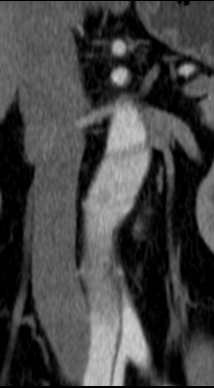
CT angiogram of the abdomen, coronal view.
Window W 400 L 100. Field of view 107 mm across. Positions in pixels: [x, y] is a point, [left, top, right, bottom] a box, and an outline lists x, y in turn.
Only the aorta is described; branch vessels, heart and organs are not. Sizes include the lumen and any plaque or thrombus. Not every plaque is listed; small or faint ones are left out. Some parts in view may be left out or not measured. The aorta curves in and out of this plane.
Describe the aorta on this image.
Abdominal aorta outline [116, 104, 130, 104, 146, 127, 147, 169, 132, 207, 110, 231, 110, 250, 121, 271, 114, 278, 124, 281, 121, 286, 145, 339, 147, 364, 85, 364, 91, 333, 90, 291, 85, 289, 83, 271, 88, 253, 85, 202, 107, 156, 113, 118, 109, 108]: dissected, with a true and a false lumen, greatest width here about 26 mm. True lumen: [127, 131]; [133, 344]. False lumen: [114, 190], about 150 HU. Non-calcified wall material: [87, 285]; outline [88, 252, 93, 255, 90, 269, 87, 268, 85, 257]; outline [108, 249, 114, 254, 112, 258, 116, 265, 114, 272, 118, 273, 113, 278, 122, 281, 121, 308, 118, 308, 116, 298, 110, 299, 113, 293, 111, 282, 108, 279, 104, 280, 106, 269, 103, 265, 108, 262].